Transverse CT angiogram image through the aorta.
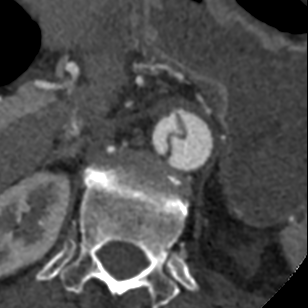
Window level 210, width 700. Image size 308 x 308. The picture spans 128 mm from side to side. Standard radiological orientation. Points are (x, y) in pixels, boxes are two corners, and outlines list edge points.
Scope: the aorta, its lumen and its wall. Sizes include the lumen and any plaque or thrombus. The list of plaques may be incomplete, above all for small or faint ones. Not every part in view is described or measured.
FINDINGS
Aorta (153, 112)-(210, 169): dissected, with a true and a false lumen, about 24 mm across. True lumen: (165, 127), on the right anterior side, about 360 HU. False lumen: outline (183, 115) (199, 118) (210, 133) (209, 155) (192, 169) (179, 169) (169, 162) (169, 157) (173, 154) (173, 138) (176, 136) (184, 139) (187, 136), along the left posterior wall, about 340 HU.
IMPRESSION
Dissection of the aorta.